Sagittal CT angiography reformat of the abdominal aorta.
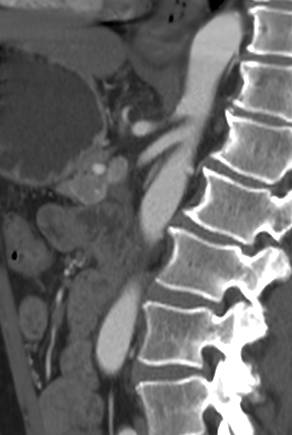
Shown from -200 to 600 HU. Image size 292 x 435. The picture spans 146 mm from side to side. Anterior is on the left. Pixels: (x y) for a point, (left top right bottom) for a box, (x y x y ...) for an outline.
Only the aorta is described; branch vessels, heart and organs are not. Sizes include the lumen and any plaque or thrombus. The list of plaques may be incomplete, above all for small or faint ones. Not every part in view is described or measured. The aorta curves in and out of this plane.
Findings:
Aorta from the descending thoracic part to the abdominal part outline (223 14 239 17 238 47 215 79 205 116 193 135 191 170 184 175 181 196 158 236 149 238 142 225 142 202 161 169 184 145 173 141 170 132 192 120 174 113 188 87 197 29): normal, up to about 20 mm wide on this picture.
Abdominal aorta outline (129 289 135 289 137 297 132 330 120 365 114 371 108 371 98 358 98 339 106 317): unremarkable, up to about 14 mm wide on this picture.
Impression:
Normal aorta here.